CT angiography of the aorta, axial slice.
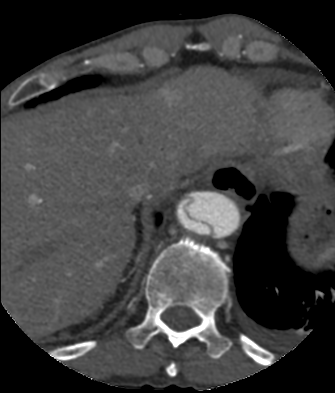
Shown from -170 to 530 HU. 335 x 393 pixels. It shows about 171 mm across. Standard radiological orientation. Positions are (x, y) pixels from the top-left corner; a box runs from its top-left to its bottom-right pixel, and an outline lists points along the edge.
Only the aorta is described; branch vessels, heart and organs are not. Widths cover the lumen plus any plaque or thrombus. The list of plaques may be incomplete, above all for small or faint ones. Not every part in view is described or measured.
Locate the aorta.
(178, 193)-(237, 236).
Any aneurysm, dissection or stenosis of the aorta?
Dissection, with two lumens.
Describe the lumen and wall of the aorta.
True lumen: outline (184, 200) (186, 202) (182, 208) (186, 216) (190, 220) (201, 220) (202, 224) (209, 227) (209, 233) (190, 230) (181, 222) (178, 218) (178, 206), along the right posterior wall. False lumen: (219, 211), on the left side, about 330 HU.
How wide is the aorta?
About 22 mm wide, cut at a slant.